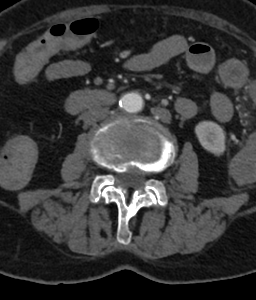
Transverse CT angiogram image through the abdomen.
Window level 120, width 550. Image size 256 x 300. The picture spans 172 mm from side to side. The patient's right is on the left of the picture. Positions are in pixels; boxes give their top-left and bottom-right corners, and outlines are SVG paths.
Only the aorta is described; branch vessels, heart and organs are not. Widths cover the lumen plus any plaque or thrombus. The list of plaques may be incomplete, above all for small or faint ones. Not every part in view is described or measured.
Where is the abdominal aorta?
x1=119 y1=93 x2=142 y2=112.
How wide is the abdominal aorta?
16 x 13 mm.
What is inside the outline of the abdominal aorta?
Lumen: near 240 HU. Calcified plaque: (x=120, y=103), along the right wall.
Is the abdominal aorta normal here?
Not aneurysmal, dissected or narrowed.